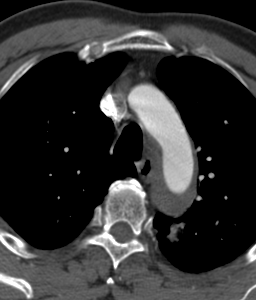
Transverse CT angiogram image through the upper chest.
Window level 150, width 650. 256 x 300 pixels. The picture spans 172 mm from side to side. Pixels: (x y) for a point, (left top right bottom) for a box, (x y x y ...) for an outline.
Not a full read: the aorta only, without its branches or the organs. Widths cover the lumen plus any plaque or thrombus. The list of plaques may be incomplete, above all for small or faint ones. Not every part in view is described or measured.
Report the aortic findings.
Aortic arch outline (139 84 153 85 174 105 196 152 197 173 195 176 194 196 186 209 179 215 170 215 158 209 153 203 153 167 151 150 146 139 146 132 140 125 140 119 137 113 130 107 128 100 130 91): wall partly thickened by non-enhancing material, cut lengthwise, about 30 mm wide. Lumen: outline (141 85 151 86 161 93 161 97 164 97 174 109 187 136 192 157 192 173 188 185 180 192 173 191 168 186 164 176 164 155 162 146 146 129 129 103 129 94 134 88), near 320 HU. Wall thickening: outline (147 132 161 146 163 176 169 189 176 193 184 191 190 183 193 173 190 142 193 144 197 166 194 196 179 215 170 215 158 209 153 203 153 167 151 149 146 139), about 40 HU.